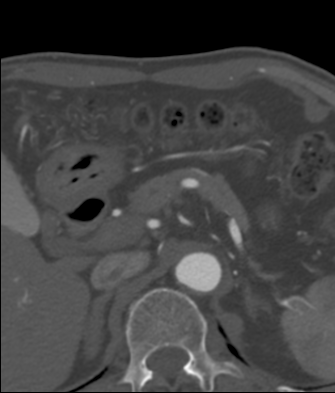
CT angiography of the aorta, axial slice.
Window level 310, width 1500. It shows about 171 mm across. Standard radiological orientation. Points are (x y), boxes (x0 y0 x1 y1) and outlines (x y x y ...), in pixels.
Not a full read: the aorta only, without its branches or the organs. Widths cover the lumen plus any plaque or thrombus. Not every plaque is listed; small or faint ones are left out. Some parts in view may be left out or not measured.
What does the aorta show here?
Aorta outline (191 253 211 254 219 263 218 283 211 290 202 294 192 294 186 291 176 276 176 267 179 261): no aneurysm, dissection or stenosis, about 22 mm across.